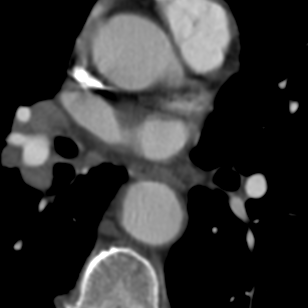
Axial CT angiogram image of the chest.
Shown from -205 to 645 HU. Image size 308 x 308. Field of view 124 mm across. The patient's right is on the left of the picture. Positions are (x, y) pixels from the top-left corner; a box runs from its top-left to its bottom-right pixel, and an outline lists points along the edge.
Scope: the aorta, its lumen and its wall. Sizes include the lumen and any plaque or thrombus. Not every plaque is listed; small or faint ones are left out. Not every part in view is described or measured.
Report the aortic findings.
Proximal ascending aorta (93, 16)-(179, 89): not aneurysmal, dissected or narrowed, diameter about 31 mm. Patent lumen: about 310 HU.
Descending thoracic aorta (115, 181)-(180, 244): single lumen, without aneurysm or stenosis, measuring 28 by 24 mm. Patent lumen: near 320 HU. Non-calcified wall material: outline (126, 185) (130, 187) (124, 200) (120, 225) (116, 220) (115, 201), on the right side, about 50 HU.